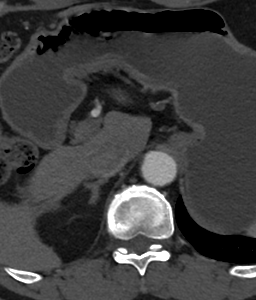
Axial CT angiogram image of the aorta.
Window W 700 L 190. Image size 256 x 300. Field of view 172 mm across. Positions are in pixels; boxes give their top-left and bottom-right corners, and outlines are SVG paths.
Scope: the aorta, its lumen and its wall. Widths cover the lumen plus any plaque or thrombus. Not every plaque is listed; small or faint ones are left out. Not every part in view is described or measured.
Aorta:
Aorta outline M151 152L163 153L173 161L174 174L168 181L164 183H154L149 181L144 175L146 157Z: not aneurysmal, dissected or narrowed, measuring 22 by 21 mm.
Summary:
No aneurysm, dissection or stenosis here.